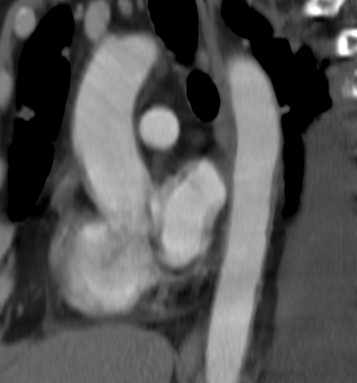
CT angiogram, oblique sagittal view along the aortic arch.
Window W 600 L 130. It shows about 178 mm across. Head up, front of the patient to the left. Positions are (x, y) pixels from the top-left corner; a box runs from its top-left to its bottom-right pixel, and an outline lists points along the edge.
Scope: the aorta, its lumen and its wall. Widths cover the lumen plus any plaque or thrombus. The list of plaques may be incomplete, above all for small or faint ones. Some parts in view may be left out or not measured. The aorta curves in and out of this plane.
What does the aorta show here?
Aorta from the ascending part to the arch (75, 34)-(157, 193): not aneurysmal, dissected or narrowed, greatest width here about 28 mm.
Aorta from the descending thoracic part to the diaphragm outline (236, 58) (252, 61) (267, 81) (275, 109) (277, 147) (270, 176) (268, 212) (264, 228) (265, 242) (253, 286) (250, 317) (236, 377) (233, 382) (208, 382) (209, 331) (228, 247) (234, 203) (234, 170) (239, 132) (231, 83) (231, 64): single lumen, without aneurysm or stenosis, up to about 20 mm wide on this picture.